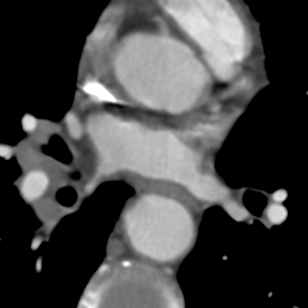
CT angiogram of the chest, axial slice.
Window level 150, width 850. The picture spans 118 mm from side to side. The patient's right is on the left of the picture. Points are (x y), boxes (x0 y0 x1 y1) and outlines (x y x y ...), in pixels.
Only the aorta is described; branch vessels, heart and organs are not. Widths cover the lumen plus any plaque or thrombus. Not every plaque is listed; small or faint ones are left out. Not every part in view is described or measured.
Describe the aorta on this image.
[{"segment": "proximal ascending aorta", "location": "outline (132 36 168 36 192 51 205 68 206 82 190 108 182 111 149 108 127 93 115 73 113 57)", "finding": "single lumen, without aneurysm or stenosis", "size": "about 28 mm wide, cut at a slant"},
{"segment": "descending thoracic aorta", "location": "outline (145 196 173 199 191 219 189 243 174 258 155 259 132 245 125 216)", "finding": "no aneurysm, dissection or stenosis", "size": "26 x 24 mm", "patent lumen": "near 340 HU"}]